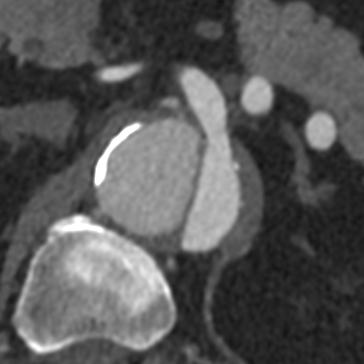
Transverse CT angiography image through the aorta.
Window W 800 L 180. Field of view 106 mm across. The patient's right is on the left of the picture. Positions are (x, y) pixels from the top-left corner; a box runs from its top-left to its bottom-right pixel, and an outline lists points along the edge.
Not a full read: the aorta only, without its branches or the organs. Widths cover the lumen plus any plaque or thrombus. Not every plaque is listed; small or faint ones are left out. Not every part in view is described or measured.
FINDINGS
Aorta (93, 120)-(241, 250): dissection, with two lumens, 45 x 38 mm. True lumen: outline (206, 129) (222, 131) (228, 137) (230, 169) (237, 173) (241, 206) (232, 227) (214, 247) (183, 250) (185, 221) (206, 153), along the left wall. False lumen: (149, 182), along the right wall, near 250 HU. Non-calcified wall material: (169, 240), on the posterior side. Wall calcification: (100, 171), along the right anterior wall.
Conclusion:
Dissection of the aorta. Aortic wall calcification.